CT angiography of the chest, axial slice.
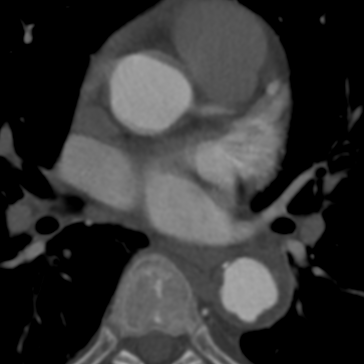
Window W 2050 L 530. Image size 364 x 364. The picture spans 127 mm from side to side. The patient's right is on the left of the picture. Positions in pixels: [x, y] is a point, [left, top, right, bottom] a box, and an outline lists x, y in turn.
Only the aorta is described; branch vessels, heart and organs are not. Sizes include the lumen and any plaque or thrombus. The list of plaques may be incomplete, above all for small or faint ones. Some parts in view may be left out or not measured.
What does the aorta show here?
Ascending aorta outline [138, 52, 159, 52, 165, 56, 185, 74, 192, 89, 192, 106, 160, 133, 131, 130, 115, 116, 109, 103, 105, 66]: not aneurysmal, dissected or narrowed, diameter about 29 mm. Patent lumen: about 720 HU.
Descending thoracic aorta outline [247, 255, 272, 259, 288, 280, 284, 308, 263, 323, 232, 321, 216, 307, 212, 298, 212, 283, 220, 267, 226, 261]: single lumen, without aneurysm or stenosis, diameter about 26 mm. Patent lumen: outline [238, 257, 251, 257, 263, 263, 277, 283, 277, 301, 254, 321, 239, 319, 220, 302, 222, 265]. Non-calcified plaque or thrombus: [216, 285], on the right side; outline [258, 255, 272, 259, 288, 280, 284, 308, 263, 323, 257, 322, 258, 317, 272, 308, 280, 293, 274, 275, 257, 260], along the left wall.